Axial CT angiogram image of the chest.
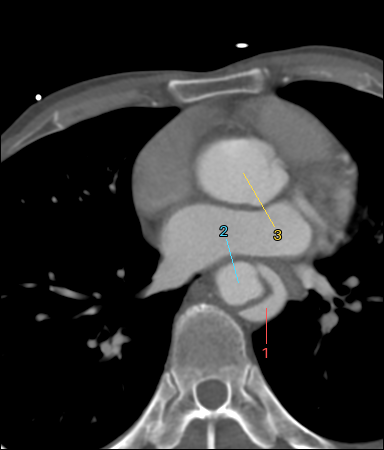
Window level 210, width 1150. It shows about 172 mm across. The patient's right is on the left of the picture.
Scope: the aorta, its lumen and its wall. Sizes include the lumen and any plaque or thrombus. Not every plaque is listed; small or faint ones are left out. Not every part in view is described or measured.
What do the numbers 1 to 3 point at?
1. False lumen of the descending aorta.
2. True lumen of the descending aorta.
3. Contrast-filled lumen of the proximal ascending aorta.
Dissection of the descending aorta. The ascending aorta is spared here and on the rest of the scan: Stanford type B.